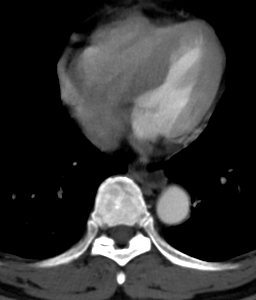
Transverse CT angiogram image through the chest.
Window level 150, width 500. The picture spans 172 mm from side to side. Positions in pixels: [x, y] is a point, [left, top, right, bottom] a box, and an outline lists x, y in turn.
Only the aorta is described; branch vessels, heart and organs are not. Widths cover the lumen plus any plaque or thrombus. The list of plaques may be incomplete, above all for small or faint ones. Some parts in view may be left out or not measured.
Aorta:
Descending aorta [158, 187, 190, 224]: no aneurysm, dissection or stenosis, measuring 25 by 22 mm.
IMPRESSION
No aneurysm, dissection or stenosis here.